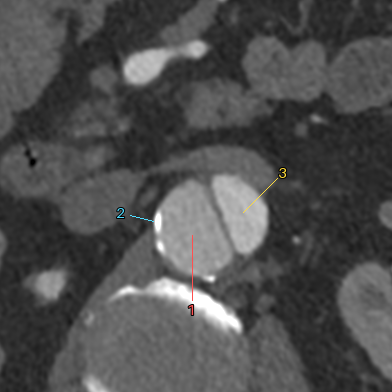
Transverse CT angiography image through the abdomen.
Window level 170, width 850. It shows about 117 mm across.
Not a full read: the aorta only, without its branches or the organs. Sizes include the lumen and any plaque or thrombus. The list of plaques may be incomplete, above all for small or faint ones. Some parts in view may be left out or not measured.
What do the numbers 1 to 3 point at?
1. False lumen of the abdominal aorta.
2. Wall calcification in the abdominal aorta.
3. True lumen of the abdominal aorta.
Dissection of the abdominal aorta. Aortic wall calcification.